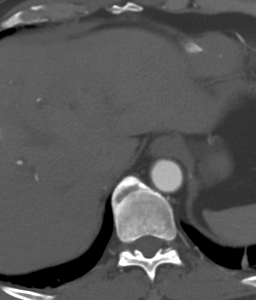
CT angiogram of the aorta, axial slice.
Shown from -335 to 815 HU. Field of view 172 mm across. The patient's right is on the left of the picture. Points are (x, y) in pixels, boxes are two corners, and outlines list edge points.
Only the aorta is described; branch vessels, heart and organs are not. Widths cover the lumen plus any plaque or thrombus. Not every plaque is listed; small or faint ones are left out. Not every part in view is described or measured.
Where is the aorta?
(152, 160)-(181, 191).
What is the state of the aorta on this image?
No aneurysm, dissection or stenosis.
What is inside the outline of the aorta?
Lumen: about 470 HU.
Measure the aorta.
Measuring 22 by 20 mm.